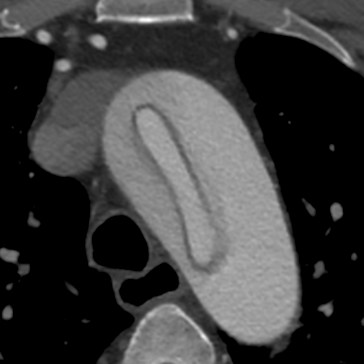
CT angiography of the upper chest, axial slice.
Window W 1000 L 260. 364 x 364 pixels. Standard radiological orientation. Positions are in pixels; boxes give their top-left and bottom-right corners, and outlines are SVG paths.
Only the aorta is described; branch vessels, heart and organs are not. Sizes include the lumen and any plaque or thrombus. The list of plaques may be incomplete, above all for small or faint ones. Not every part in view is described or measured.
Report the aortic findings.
Aortic arch outline M152 72H182L203 80L221 94L248 130L274 184L276 200L294 252L298 299L292 325L269 341H242L229 334L207 312L178 263L134 208L106 163L101 140L106 107L133 78Z: dissection, with two lumens. True lumen: (x=191, y=205). False lumen: (x=242, y=214), near 370 HU.